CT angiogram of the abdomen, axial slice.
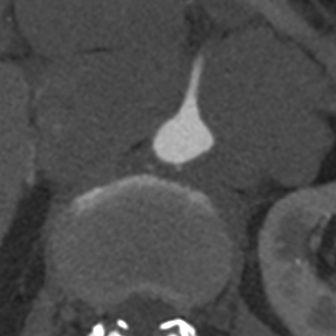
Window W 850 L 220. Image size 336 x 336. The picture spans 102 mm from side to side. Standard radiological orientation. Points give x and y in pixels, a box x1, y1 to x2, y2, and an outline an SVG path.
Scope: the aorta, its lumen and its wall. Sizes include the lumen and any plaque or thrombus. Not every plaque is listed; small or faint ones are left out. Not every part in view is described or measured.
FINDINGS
Abdominal aorta outline M179 111H189L207 127L211 144L189 160L171 163L154 151V138Z: single lumen, without aneurysm or stenosis, measuring 18 by 15 mm.
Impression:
No aneurysm, dissection or stenosis here.